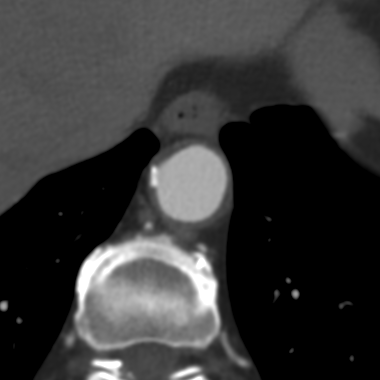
CT angiogram of the chest, axial slice.
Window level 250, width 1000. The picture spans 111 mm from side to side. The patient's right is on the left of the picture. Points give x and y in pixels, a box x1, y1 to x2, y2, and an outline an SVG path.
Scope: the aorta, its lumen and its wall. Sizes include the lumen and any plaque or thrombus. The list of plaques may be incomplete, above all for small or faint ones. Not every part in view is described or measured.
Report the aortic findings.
Descending aorta x1=149 y1=144 x2=226 y2=221: no aneurysm, dissection or stenosis, about 22 mm across. Wall calcification: (x=154, y=170), along the right wall.